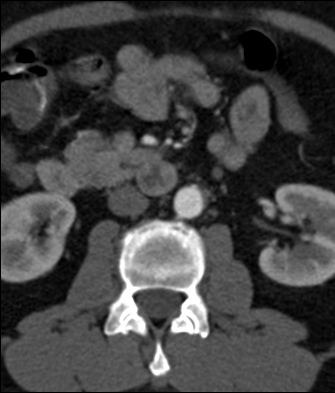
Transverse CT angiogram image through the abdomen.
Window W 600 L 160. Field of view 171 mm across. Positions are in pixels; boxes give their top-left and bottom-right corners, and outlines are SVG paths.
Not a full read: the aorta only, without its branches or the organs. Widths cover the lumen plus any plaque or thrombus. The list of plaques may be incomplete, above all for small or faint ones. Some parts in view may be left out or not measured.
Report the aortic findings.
Abdominal aorta: x1=176 y1=187 x2=201 y2=216
- finding: no aneurysm, dissection or stenosis
- size: measuring 16 by 13 mm